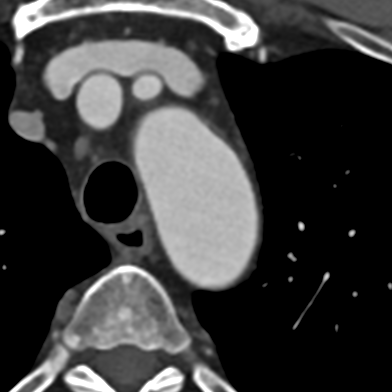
CT angiography of the upper chest, axial slice.
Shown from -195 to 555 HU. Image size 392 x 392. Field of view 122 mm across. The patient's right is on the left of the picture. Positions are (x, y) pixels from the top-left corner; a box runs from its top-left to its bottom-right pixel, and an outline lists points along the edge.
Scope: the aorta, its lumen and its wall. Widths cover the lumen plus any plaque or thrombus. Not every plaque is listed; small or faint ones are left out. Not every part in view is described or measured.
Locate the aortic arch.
(136, 108)-(255, 284).
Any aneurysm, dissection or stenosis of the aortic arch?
No aneurysm, dissection or stenosis.
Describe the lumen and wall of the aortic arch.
Contrast-filled lumen: about 340 HU.
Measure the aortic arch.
Seen along its length, about 30 mm in width.